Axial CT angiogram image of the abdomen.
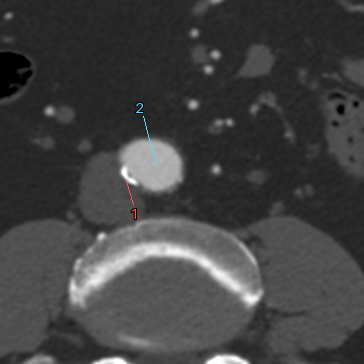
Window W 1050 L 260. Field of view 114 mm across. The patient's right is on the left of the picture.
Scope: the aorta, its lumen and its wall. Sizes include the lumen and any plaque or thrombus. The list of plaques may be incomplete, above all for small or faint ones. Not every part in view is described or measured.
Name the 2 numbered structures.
1. Wall calcification in the abdominal aorta.
2. Contrast-filled lumen of the abdominal aorta.
No aneurysm, dissection or stenosis here. Atherosclerosis, with aortic wall calcification.